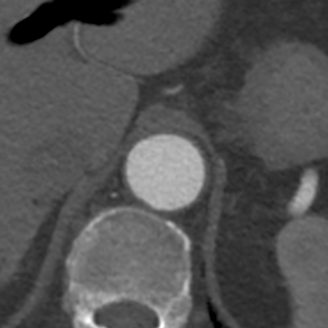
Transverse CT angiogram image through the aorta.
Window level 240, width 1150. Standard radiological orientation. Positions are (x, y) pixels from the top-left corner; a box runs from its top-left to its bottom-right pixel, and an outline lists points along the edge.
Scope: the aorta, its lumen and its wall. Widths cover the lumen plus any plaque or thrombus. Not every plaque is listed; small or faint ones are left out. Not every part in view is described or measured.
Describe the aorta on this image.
Aorta (127, 134)-(202, 209): no aneurysm, dissection or stenosis.